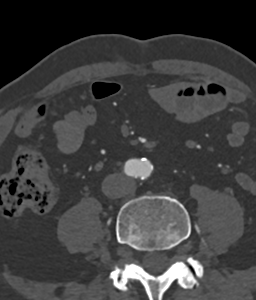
Axial CT angiogram image of the abdomen.
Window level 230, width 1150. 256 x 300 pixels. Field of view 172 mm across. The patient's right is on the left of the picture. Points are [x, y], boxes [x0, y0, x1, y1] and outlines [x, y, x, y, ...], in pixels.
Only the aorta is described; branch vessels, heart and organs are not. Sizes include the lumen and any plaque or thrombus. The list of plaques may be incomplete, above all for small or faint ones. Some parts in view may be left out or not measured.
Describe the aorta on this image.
[{"segment": "abdominal aorta", "location": "outline [138, 157, 146, 157, 153, 164, 153, 169, 145, 177, 134, 177, 125, 171, 126, 163]", "finding": "single lumen, without aneurysm or stenosis", "size": "about 14 mm wide, cut at a slant", "patent lumen": "[137, 168], near 420 HU", "wall calcification": "[143, 159], along the left anterior wall"}]